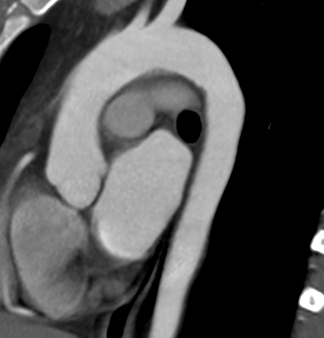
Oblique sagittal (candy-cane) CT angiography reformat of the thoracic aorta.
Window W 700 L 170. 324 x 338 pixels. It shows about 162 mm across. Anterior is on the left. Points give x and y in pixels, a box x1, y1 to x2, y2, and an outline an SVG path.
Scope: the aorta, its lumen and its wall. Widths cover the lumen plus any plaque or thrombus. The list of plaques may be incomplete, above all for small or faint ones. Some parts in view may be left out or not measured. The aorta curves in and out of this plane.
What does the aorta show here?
Aorta from the ascending part to the descending thoracic part outline M162 15H177L173 27L212 42L235 78L243 108L230 170L171 337H151L163 273L208 139L205 88L179 71L154 66L105 99L95 124L105 170L88 204H71L46 168L80 63L137 17L150 25Z: no aneurysm, dissection or stenosis, greatest width here about 27 mm.